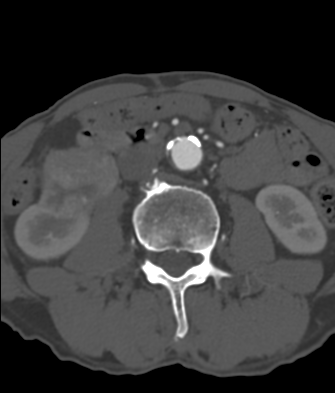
CT angiogram of the abdomen, axial slice.
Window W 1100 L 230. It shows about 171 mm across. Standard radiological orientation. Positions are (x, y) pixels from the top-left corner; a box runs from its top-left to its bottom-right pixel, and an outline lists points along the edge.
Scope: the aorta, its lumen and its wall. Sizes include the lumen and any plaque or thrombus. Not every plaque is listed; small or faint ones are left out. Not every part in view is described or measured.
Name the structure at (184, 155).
Patent lumen of the abdominal aorta.
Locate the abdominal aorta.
Outline (186, 135) (194, 136) (201, 143) (202, 157) (195, 168) (179, 169) (165, 156) (165, 146) (172, 139).
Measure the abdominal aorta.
About 19 mm across.
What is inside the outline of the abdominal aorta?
Patent lumen: (184, 155). Wall calcification: (170, 144), on the right anterior side; (194, 139), on the left anterior side.
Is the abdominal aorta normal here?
Not aneurysmal, dissected or narrowed.